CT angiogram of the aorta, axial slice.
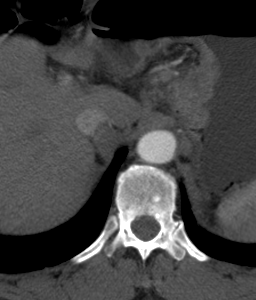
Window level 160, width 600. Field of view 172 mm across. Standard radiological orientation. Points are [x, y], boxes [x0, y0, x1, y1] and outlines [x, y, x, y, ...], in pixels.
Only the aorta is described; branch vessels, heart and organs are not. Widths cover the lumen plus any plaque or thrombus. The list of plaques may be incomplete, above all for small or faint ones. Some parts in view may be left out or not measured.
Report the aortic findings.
Aorta [138, 131, 174, 162]: no aneurysm, dissection or stenosis, measuring 25 by 21 mm. Lumen: about 280 HU.